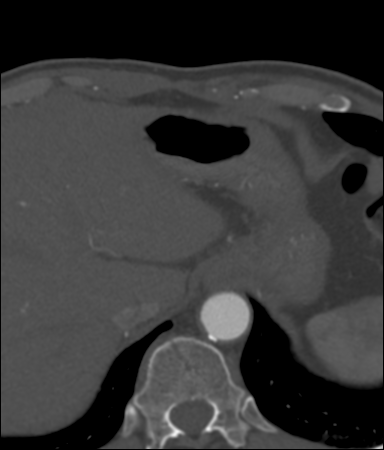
Axial CT angiography image of the aorta.
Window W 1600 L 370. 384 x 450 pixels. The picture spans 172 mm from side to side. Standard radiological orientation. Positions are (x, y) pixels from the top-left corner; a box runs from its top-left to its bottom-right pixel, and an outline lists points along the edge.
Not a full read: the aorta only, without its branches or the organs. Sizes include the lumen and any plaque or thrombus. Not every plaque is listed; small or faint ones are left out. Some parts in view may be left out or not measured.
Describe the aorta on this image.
Aorta outline (219, 288) (239, 291) (251, 305) (251, 326) (236, 341) (210, 341) (204, 335) (198, 321) (201, 302): not aneurysmal, dissected or narrowed, about 25 mm across. Patent lumen: outline (219, 293) (235, 293) (248, 306) (248, 324) (236, 338) (219, 339) (209, 332) (201, 321) (203, 304) (211, 296), near 610 HU. Wall calcification: (211, 337), along the right posterior wall.